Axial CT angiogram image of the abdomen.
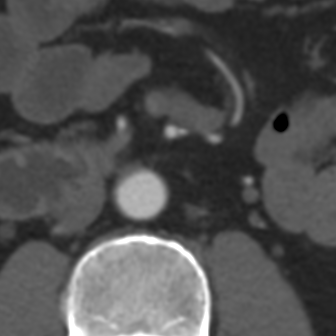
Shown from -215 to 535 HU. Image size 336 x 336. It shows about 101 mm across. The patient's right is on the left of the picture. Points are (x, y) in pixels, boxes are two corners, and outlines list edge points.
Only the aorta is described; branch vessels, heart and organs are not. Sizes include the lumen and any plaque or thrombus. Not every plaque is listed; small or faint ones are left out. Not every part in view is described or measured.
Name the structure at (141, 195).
Contrast-filled lumen of the abdominal aorta.
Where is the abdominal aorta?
(118, 174)-(164, 217).
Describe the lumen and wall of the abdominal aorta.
Contrast-filled lumen: near 310 HU.
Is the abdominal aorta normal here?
Normal.
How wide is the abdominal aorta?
About 14 mm across.